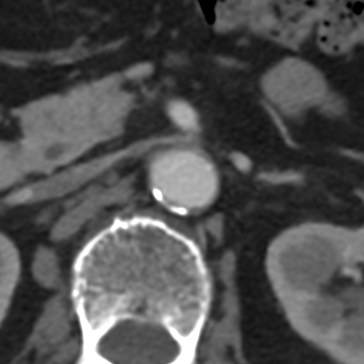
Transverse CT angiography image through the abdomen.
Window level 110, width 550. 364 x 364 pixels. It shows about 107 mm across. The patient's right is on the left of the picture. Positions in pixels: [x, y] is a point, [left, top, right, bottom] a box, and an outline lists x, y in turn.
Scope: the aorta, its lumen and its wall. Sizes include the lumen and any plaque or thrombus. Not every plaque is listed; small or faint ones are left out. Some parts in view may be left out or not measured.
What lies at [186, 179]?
Lumen of the abdominal aorta.
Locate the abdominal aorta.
[150, 148, 220, 218].
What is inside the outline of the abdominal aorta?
Lumen: [186, 179], near 210 HU. Non-calcified plaque or thrombus: [194, 212], on the posterior side, about 30 HU. Wall calcification: [157, 194], along the right posterior wall; [181, 211], on the posterior side.
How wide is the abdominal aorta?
Measuring 21 by 20 mm.
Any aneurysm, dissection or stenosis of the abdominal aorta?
No aneurysm, dissection or stenosis.